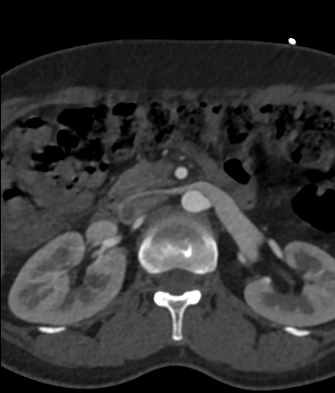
Axial CT angiography image of the abdomen.
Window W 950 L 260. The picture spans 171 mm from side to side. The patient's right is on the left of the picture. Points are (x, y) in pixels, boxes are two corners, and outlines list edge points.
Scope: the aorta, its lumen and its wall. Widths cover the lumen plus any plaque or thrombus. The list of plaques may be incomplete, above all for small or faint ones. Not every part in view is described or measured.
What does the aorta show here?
[{"segment": "abdominal aorta", "location": "outline (189, 190) (199, 191) (207, 200) (207, 206) (204, 209) (189, 211) (183, 207) (182, 197)", "finding": "unremarkable", "size": "measuring 14 by 11 mm"}]